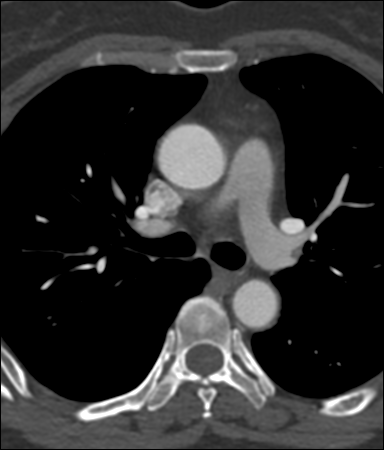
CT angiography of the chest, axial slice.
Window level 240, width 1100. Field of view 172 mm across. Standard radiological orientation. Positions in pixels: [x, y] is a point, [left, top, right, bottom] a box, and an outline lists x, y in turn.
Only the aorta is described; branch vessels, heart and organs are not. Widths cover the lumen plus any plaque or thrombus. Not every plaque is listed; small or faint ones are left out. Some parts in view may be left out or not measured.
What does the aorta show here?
Ascending aorta: outline [187, 125, 200, 126, 208, 131, 221, 147, 221, 174, 212, 183, 200, 188, 177, 185, 162, 171, 159, 161, 165, 138, 180, 126]
- finding: not aneurysmal, dissected or narrowed
- size: about 29 mm across
Descending thoracic aorta: outline [252, 279, 266, 282, 276, 294, 276, 313, 263, 327, 246, 326, 236, 317, 233, 310, 234, 293]
- finding: normal
- size: measuring 22 by 20 mm
- contrast-filled lumen: near 430 HU